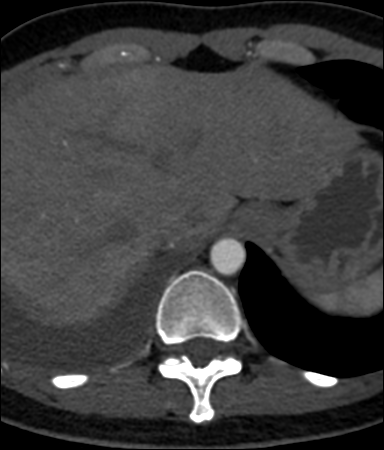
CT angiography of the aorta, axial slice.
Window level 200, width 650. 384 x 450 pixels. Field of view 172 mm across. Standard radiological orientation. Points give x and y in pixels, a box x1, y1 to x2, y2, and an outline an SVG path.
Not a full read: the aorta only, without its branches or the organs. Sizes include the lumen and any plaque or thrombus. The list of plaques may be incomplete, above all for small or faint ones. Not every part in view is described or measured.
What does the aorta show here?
[{"segment": "aorta", "location": "x1=212 y1=240 x2=242 y2=272", "finding": "unremarkable", "size": "about 14 mm across", "contrast-filled lumen": "about 310 HU"}]